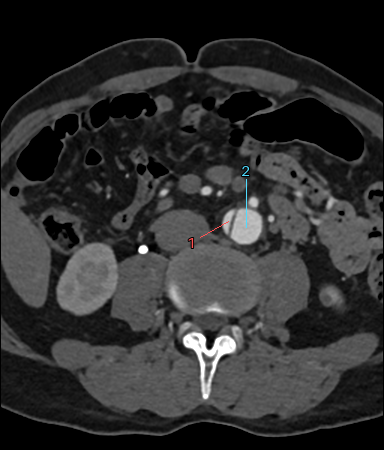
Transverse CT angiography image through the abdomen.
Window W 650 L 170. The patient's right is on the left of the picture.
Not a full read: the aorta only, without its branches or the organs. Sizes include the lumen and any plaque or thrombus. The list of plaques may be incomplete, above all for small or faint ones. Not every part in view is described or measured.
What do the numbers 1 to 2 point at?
1. True lumen of the abdominal aorta.
2. False lumen of the abdominal aorta.
Dissection of the abdominal aorta.